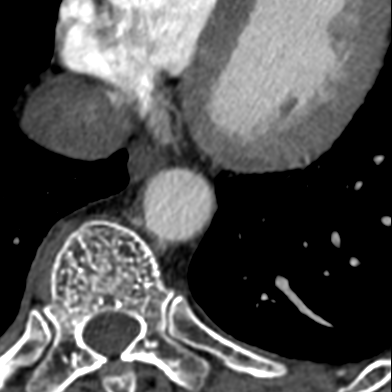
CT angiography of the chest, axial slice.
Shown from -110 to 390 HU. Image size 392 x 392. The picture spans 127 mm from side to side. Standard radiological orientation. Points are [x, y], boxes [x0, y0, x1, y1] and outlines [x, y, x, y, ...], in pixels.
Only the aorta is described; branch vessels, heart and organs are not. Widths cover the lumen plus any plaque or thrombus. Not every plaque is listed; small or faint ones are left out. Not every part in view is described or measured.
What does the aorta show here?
Descending aorta [145, 170, 210, 239]: no aneurysm, dissection or stenosis, about 22 mm across.